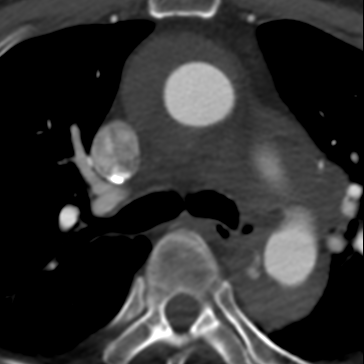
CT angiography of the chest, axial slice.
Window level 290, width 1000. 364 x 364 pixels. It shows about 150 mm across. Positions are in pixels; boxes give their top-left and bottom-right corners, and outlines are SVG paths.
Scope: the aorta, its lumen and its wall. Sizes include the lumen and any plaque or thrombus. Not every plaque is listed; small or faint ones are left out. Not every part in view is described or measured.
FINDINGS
Ascending aorta x1=125 y1=34 x2=233 y2=140: non-enhancing wall thickening beside a narrowed lumen, about 44 mm across. Contrast-filled lumen: outline M188 62L209 63L230 80L233 106L216 123L189 126L179 123L167 111L164 103L167 78L176 68Z, along the left posterior wall, 40% of the cross-section. Wall thickening: (x=145, y=81), on the right anterior side.
Descending thoracic aorta x1=245 y1=220 x2=321 y2=319: non-enhancing wall thickening beside the lumen, 42 x 27 mm. Contrast-filled lumen: (x=289, y=256), on the anterior side, taking 50% of the vessel's area. Wall thickening: outline M318 262L321 263V280L314 297L296 315L285 319L261 315L245 299L250 283L260 275L275 285L293 288L312 274Z, along the posterior wall.
Summary:
Non-enhancing wall thickening of the ascending aorta and descending thoracic aorta.